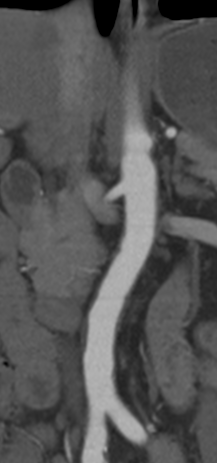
CT angiography of the abdomen, coronal view.
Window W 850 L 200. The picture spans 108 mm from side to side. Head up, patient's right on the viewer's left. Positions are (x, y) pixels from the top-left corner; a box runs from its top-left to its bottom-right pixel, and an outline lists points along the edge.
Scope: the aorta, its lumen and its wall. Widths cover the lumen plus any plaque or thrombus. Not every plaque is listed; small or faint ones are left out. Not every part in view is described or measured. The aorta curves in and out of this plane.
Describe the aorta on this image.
Abdominal aorta outline (128, 105) (136, 108) (136, 116) (152, 137) (148, 156) (155, 168) (155, 225) (148, 253) (124, 297) (114, 326) (113, 388) (120, 404) (131, 416) (90, 416) (83, 360) (87, 342) (83, 330) (89, 328) (90, 310) (121, 251) (125, 236) (126, 202) (117, 185) (122, 179): single lumen, without aneurysm or stenosis, up to about 18 mm wide on this picture.
Right iliac artery (83, 417)-(106, 449): single lumen, without aneurysm or stenosis.